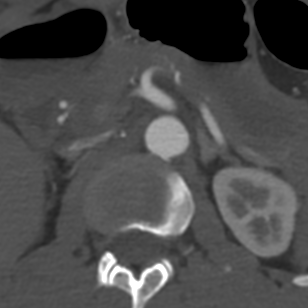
Transverse CT angiography image through the abdomen.
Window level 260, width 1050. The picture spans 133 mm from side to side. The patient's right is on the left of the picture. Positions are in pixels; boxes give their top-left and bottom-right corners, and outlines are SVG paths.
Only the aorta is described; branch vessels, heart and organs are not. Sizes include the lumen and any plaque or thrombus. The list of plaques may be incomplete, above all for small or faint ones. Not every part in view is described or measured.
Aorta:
Abdominal aorta x1=145 y1=117 x2=188 y2=158: normal, 19 x 18 mm. Patent lumen: about 410 HU.
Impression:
Normal aorta here.